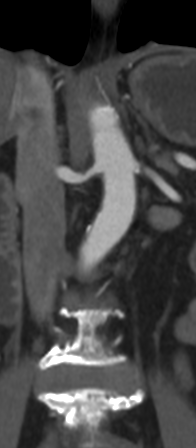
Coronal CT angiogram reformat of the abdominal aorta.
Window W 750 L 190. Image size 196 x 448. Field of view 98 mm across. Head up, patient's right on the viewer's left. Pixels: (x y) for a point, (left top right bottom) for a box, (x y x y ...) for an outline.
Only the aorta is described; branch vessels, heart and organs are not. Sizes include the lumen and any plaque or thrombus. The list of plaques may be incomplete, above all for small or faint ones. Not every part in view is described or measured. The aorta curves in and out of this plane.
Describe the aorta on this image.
Abdominal aorta: outline (101 103 115 105 114 127 133 162 139 163 142 169 131 174 133 208 122 234 97 261 85 264 83 248 91 234 90 225 102 211 106 198 106 173 94 169 95 125 91 122 92 111)
- finding: not aneurysmal, dissected or narrowed
- size: cut off-center by this plane